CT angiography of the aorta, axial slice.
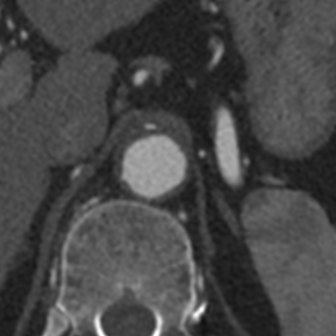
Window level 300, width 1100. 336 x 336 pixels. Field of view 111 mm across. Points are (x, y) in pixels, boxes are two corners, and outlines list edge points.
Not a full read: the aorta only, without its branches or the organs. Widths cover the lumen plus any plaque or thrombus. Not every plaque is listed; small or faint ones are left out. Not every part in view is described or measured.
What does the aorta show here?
Aorta: (124, 135)-(185, 197)
- finding: no aneurysm, dissection or stenosis
- size: about 21 mm across
- lumen: about 430 HU